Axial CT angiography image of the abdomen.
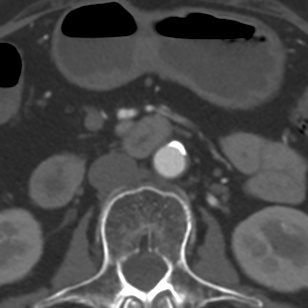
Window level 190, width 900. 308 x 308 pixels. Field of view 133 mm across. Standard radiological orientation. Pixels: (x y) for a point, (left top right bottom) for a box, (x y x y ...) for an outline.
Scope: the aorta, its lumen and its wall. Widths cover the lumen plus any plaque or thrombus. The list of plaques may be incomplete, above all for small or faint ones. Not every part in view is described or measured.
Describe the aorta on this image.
Abdominal aorta (156 141 189 174): not aneurysmal, dissected or narrowed, about 15 mm across. Patent lumen: (169 161). Calcified plaque: (176 144), along the left anterior wall.